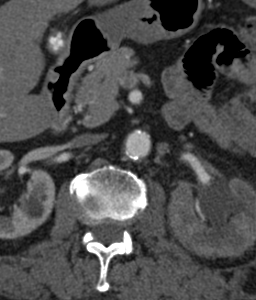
Axial CT angiogram image of the abdomen.
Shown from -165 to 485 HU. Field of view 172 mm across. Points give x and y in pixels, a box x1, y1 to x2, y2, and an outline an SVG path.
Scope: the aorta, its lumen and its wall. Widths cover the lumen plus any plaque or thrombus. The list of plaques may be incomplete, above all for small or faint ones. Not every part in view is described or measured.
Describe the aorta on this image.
Abdominal aorta: outline M136 130L143 131L149 136L147 151L139 159L129 158L126 155L127 141Z
- finding: no aneurysm, dissection or stenosis
- size: short axis about 15 mm (oblique cut)
- contrast-filled lumen: (x=138, y=144)
- wall calcification: (x=135, y=157), along the right posterior wall